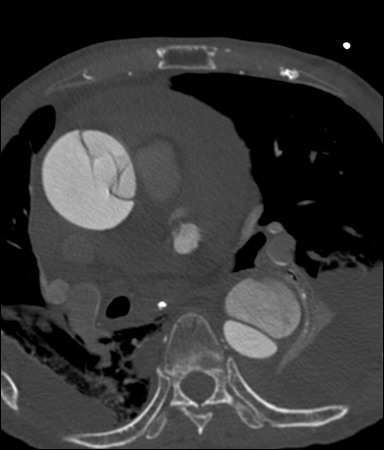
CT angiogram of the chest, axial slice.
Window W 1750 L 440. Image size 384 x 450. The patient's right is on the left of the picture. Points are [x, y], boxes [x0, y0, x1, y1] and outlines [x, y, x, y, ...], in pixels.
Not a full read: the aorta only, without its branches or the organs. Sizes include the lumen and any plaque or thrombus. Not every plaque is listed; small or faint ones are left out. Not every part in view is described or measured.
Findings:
Ascending aorta [42, 131, 135, 230]: dissected, with a true and a false lumen. True lumen: [108, 152], on the left anterior side. False lumen: outline [72, 131, 77, 131, 81, 135, 80, 141, 90, 166, 105, 187, 105, 193, 122, 200, 127, 198, 132, 202, 129, 212, 113, 227, 99, 230, 75, 224, 57, 212, 45, 194, 42, 183, 42, 165, 45, 156, 60, 137], on the right posterior side, about 730 HU.
Descending aorta [222, 278, 300, 359]: dissected, with a true and a false lumen. True lumen: outline [226, 320, 237, 321, 259, 331, 268, 332, 270, 334, 268, 337, 275, 342, 276, 352, 263, 359, 241, 354, 225, 340, 222, 329], on the right posterior side. False lumen: outline [247, 278, 261, 283, 268, 280, 281, 282, 293, 293, 299, 305, 300, 316, 296, 327, 288, 335, 279, 338, 267, 330, 235, 318, 225, 311, 225, 299, 228, 293], along the left anterior wall, near 420 HU.
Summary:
Dissection of the ascending aorta and descending aorta. Stanford type A dissection, since it involves the ascending aorta.